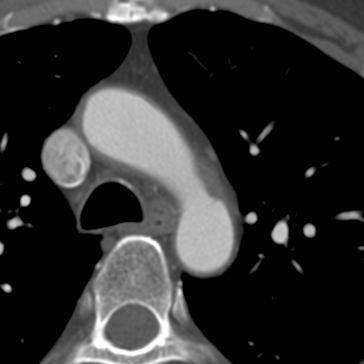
Axial CT angiogram image of the upper chest.
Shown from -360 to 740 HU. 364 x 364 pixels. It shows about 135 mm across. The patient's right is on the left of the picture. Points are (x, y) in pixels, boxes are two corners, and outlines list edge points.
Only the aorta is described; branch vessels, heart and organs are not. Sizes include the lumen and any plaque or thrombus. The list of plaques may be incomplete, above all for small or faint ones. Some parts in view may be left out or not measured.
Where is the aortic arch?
Outline (106, 89) (137, 95) (160, 111) (175, 128) (186, 148) (204, 160) (218, 185) (222, 204) (231, 222) (231, 249) (220, 266) (194, 269) (181, 260) (178, 229) (183, 204) (167, 182) (134, 164) (103, 153) (87, 139) (83, 131) (87, 102) (98, 91).
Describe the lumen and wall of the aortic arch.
Patent lumen: near 430 HU. Non-calcified plaque or thrombus: outline (191, 152) (204, 160) (218, 185) (221, 200) (211, 197) (201, 184) (192, 166).
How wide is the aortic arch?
Seen along its length, about 24 mm in width.
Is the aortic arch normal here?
Not aneurysmal, dissected or narrowed.